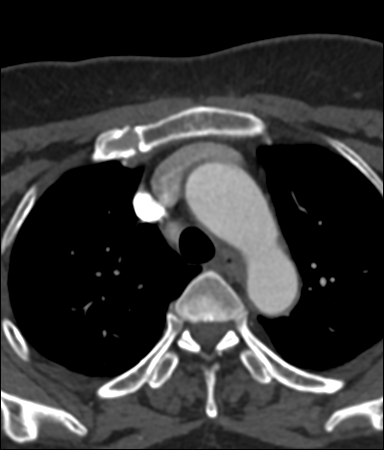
Transverse CT angiography image through the upper chest.
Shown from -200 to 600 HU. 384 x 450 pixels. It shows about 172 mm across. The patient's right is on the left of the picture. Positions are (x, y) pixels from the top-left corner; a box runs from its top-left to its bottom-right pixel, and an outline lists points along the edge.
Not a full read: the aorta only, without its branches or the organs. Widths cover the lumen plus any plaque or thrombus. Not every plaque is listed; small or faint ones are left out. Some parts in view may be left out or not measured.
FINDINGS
Aortic arch outline (207, 162) (236, 165) (252, 180) (266, 203) (275, 225) (275, 243) (290, 261) (296, 275) (294, 298) (281, 311) (265, 312) (255, 305) (249, 297) (248, 262) (243, 252) (213, 233) (195, 215) (186, 198) (186, 183) (189, 176): unremarkable, cut lengthwise, about 29 mm wide. Patent lumen: about 330 HU.
Impression:
Normal aorta here.